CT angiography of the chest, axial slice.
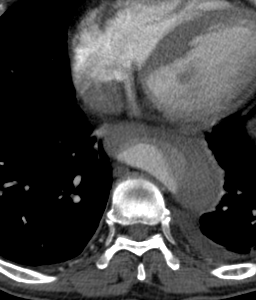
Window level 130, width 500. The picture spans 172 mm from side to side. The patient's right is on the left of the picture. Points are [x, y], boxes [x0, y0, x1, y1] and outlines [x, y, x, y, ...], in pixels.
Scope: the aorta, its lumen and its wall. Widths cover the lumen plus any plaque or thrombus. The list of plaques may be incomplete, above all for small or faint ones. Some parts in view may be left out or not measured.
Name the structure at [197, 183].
False lumen of the descending thoracic aorta.
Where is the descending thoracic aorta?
Outline [121, 125, 144, 125, 155, 127, 195, 139, 207, 154, 209, 163, 220, 177, 220, 191, 215, 201, 206, 208, 193, 208, 182, 202, 172, 190, 147, 170, 119, 159, 109, 149, 108, 136, 112, 130].
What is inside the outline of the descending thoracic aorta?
True lumen: outline [140, 143, 148, 144, 150, 147, 154, 146, 161, 154, 161, 157, 164, 159, 164, 165, 167, 166, 166, 170, 168, 175, 175, 182, 173, 191, 147, 170, 136, 165, 131, 165, 124, 159, 118, 158, 120, 153]. False lumen: [197, 183], about 60 HU.
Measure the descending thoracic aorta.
Seen along its length, about 35 mm in width.
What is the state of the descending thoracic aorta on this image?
Dissection.